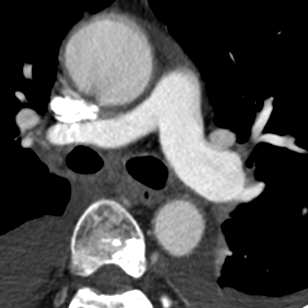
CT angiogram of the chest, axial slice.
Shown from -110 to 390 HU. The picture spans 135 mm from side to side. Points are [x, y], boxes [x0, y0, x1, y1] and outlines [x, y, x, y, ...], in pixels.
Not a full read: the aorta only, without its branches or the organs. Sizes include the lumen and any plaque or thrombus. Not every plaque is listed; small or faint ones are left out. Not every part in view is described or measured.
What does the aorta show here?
Ascending aorta [68, 20, 151, 103]: borderline in width, below aneurysm size; no dissection or stenosis, 39 x 34 mm. Patent lumen: about 250 HU.
Descending thoracic aorta [155, 203, 202, 254]: not aneurysmal, dissected or narrowed, 23 x 20 mm. Patent lumen: about 240 HU.